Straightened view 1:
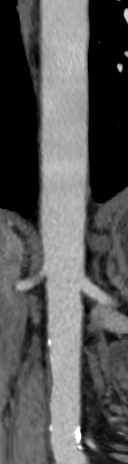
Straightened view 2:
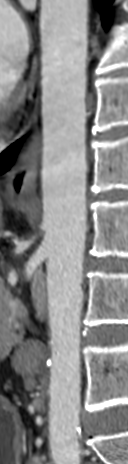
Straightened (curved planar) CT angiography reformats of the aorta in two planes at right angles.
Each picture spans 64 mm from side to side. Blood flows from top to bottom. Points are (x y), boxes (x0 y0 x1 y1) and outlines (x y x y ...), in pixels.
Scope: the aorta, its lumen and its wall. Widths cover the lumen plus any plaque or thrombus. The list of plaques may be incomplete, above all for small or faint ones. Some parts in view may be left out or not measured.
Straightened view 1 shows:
Aorta from the descending thoracic part to the abdominal part: (42 0 86 463)
- finding: not aneurysmal, dissected or narrowed
- size: greatest width here about 22 mm
- calcified plaque: (49 342); (51 428); (78 436)
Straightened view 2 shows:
Aorta from the descending thoracic part to the abdominal part: (41 0 86 463)
- finding: not aneurysmal, dissected or narrowed
- size: greatest width here about 22 mm
- calcified plaque: (49 362); (78 429)
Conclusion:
No aneurysm, dissection or stenosis here. Atherosclerosis, with aortic wall calcification.